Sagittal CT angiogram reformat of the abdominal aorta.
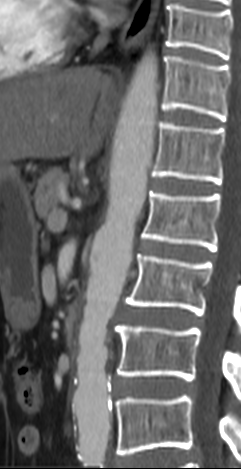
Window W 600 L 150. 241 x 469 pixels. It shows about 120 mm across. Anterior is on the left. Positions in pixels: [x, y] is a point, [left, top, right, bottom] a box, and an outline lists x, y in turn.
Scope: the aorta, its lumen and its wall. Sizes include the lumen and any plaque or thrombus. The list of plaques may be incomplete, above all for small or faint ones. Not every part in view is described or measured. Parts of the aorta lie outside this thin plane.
Findings:
Aorta from the diaphragm to the abdominal part outline [146, 54, 156, 59, 154, 149, 144, 172, 146, 196, 132, 239, 138, 252, 106, 326, 115, 364, 110, 379, 111, 445, 104, 452, 106, 467, 82, 467, 73, 443, 70, 410, 76, 299, 84, 269, 90, 268, 96, 231, 107, 215, 109, 162, 121, 103]: no aneurysm, dissection or stenosis, up to about 21 mm wide on this picture. Non-calcified wall material: [74, 353]; outline [86, 273, 88, 276, 84, 292, 83, 317, 79, 321, 76, 299, 80, 295, 78, 292, 82, 283, 82, 275]; outline [109, 348, 112, 349, 111, 358, 115, 364, 112, 367, 112, 373, 105, 372]. Wall calcification: [75, 381]; [109, 385]; [110, 404].
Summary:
No aneurysm, dissection or stenosis here. Atherosclerosis, with calcified plaque and non-calcified plaque or thrombus.